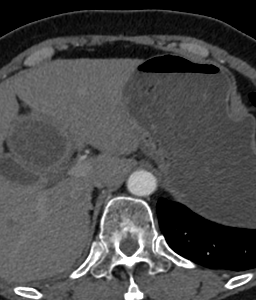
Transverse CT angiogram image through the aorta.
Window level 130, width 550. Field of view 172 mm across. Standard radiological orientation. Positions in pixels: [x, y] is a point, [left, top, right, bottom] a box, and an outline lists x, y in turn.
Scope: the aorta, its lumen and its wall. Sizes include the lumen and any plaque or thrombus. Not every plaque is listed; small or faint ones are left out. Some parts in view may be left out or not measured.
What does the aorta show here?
Aorta: [128, 171, 155, 195]
- finding: not aneurysmal, dissected or narrowed
- size: measuring 19 by 17 mm
- lumen: near 250 HU